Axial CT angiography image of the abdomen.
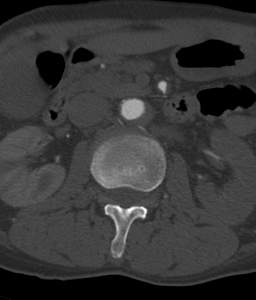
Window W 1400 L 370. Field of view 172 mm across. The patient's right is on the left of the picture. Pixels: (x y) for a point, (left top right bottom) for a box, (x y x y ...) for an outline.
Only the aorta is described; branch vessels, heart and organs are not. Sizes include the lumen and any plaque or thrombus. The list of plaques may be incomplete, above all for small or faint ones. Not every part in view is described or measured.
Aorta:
Abdominal aorta (121 99 143 118): single lumen, without aneurysm or stenosis, about 13 mm wide, cut at a slant.
Conclusion:
No aneurysm, dissection or stenosis here.